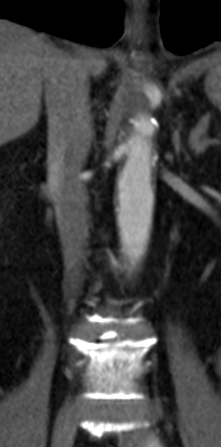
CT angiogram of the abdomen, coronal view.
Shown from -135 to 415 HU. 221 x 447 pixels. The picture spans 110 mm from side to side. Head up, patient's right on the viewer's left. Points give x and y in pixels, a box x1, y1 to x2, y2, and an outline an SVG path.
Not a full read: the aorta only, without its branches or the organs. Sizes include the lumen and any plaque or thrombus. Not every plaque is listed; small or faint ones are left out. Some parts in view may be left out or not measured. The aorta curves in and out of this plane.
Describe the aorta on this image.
Abdominal aorta x1=114 y1=115 x2=157 y2=259: no aneurysm, dissection or stenosis, cut off-center by this plane. Non-calcified wall material: (x=128, y=132), about 60 HU. Wall calcification: (x=153, y=121).